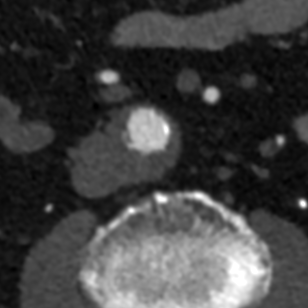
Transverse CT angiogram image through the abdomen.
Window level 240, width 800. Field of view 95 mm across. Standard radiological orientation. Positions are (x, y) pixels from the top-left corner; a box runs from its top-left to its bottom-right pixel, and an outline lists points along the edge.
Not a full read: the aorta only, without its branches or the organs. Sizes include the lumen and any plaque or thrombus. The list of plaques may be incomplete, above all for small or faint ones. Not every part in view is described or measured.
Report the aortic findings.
Abdominal aorta (110, 101)-(179, 176): non-enhancing wall thickening beside a narrowed lumen, measuring 24 by 22 mm. Patent lumen: outline (139, 108) (155, 111) (153, 124) (165, 143) (163, 148) (144, 153) (129, 147) (132, 141) (128, 121), 30% of the cross-section. Wall thickening: (144, 164), nearly circumferential, about 60 HU.